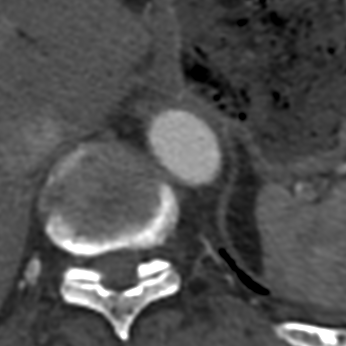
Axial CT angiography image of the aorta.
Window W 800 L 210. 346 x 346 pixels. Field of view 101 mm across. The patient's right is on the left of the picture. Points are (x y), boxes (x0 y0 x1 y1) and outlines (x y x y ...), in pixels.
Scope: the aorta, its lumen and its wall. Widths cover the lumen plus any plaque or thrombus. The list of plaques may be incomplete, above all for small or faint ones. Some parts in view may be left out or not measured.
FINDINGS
Aorta (149 109 220 182): no aneurysm, dissection or stenosis, short axis about 18 mm (oblique cut). Lumen: about 310 HU.
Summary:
No aneurysm, dissection or stenosis here.